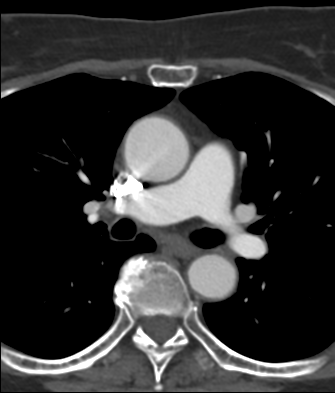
Transverse CT angiogram image through the chest.
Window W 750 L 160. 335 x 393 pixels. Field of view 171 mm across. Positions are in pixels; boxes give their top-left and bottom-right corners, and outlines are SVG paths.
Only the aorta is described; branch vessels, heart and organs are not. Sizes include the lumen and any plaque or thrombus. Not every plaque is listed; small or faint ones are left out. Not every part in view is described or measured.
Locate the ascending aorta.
x1=124 y1=118 x2=188 y2=180.
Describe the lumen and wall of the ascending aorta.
Contrast-filled lumen: near 340 HU.
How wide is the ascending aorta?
Measuring 34 by 32 mm.
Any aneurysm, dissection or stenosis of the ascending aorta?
No aneurysm, dissection or stenosis.
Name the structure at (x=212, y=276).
Contrast-filled lumen of the descending aorta.
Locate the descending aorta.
x1=189 y1=255 x2=235 y2=298.
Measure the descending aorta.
Diameter about 23 mm.
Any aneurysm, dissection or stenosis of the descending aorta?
No aneurysm, dissection or stenosis.
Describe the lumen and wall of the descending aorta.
Contrast-filled lumen: near 310 HU.